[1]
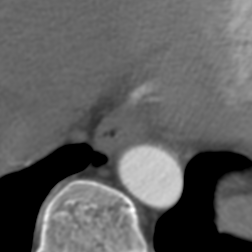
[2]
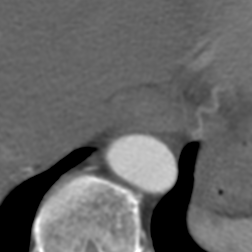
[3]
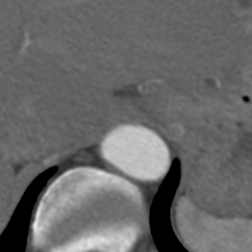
CT angiogram of the aorta, axial stack going downward.
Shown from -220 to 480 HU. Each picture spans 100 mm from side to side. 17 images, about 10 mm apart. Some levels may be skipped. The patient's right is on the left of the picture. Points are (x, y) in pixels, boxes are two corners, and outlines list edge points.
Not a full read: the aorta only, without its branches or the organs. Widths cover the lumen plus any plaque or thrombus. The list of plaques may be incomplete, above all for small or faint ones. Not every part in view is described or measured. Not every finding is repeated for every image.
Image 3. Aorta outline (123, 123) (142, 125) (153, 130) (166, 145) (169, 164) (166, 172) (157, 180) (140, 180) (126, 175) (102, 156) (102, 139) (114, 127): single lumen, without aneurysm or stenosis, short axis about 21 mm (oblique cut).
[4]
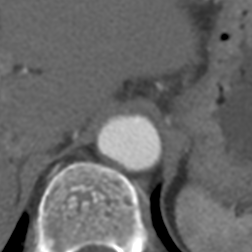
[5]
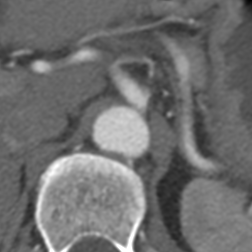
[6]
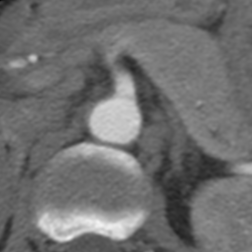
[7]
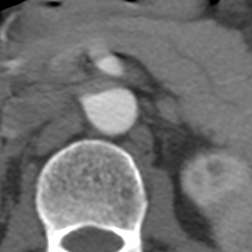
Image 4. Aorta outline (113, 115) (140, 115) (154, 126) (160, 140) (160, 153) (153, 165) (141, 170) (128, 170) (99, 149) (97, 134): single lumen, without aneurysm or stenosis, 26 x 22 mm.
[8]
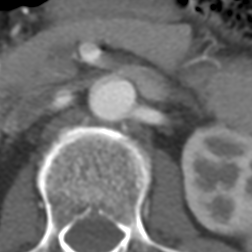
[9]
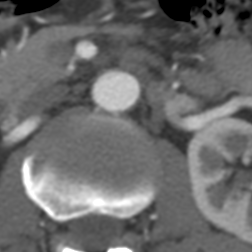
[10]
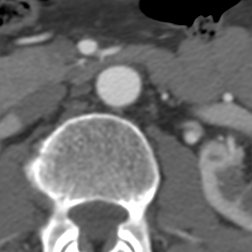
Image 8. Abdominal aorta outline (111, 73) (120, 73) (135, 88) (135, 100) (139, 104) (139, 113) (135, 117) (103, 121) (91, 111) (89, 90) (92, 83): no aneurysm, dissection or stenosis, measuring 21 by 19 mm.
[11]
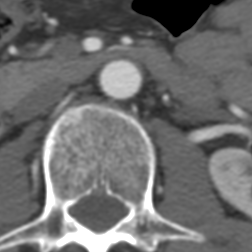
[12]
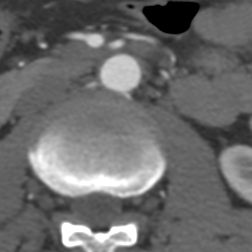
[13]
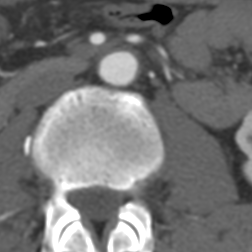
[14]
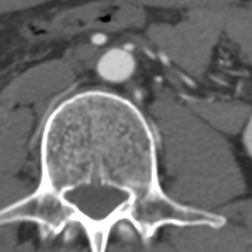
Image 14. Abdominal aorta outline (113, 47) (124, 47) (133, 58) (132, 73) (118, 82) (106, 80) (97, 71) (97, 63): no aneurysm, dissection or stenosis, about 14 mm across.
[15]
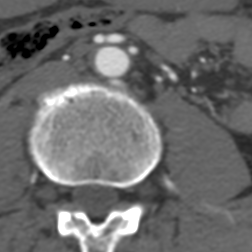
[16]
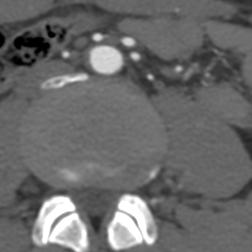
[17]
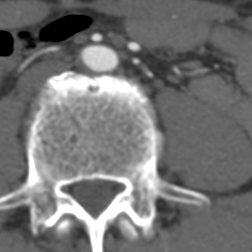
Image 17. Abdominal aorta outline (91, 44) (109, 47) (117, 53) (117, 64) (109, 72) (91, 70) (82, 61) (82, 51): no aneurysm, dissection or stenosis, short axis about 11 mm (oblique cut).
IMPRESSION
No aneurysm, dissection or stenosis on these images.